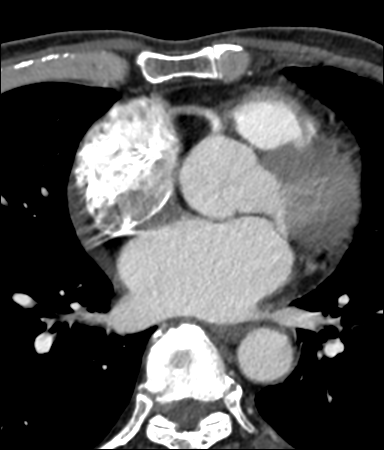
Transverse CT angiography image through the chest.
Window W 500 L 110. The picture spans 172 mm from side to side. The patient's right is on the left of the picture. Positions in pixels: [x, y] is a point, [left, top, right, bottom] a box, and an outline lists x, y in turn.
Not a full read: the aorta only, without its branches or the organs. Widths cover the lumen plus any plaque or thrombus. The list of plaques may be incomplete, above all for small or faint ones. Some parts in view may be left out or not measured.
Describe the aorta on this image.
Descending thoracic aorta [239, 327, 296, 381]: not aneurysmal, dissected or narrowed, about 25 mm across. Patent lumen: about 230 HU.